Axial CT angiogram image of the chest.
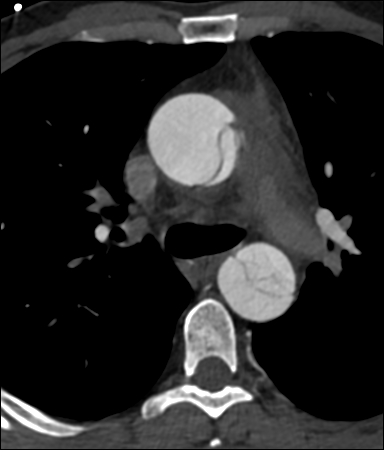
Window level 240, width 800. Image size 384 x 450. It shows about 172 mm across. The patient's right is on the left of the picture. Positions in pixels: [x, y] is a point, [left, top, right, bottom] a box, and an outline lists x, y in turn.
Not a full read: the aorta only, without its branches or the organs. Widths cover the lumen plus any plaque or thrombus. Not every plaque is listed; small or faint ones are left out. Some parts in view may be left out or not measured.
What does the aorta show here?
Ascending aorta: [149, 95, 237, 183]
- finding: dissected, with a true and a false lumen
- size: diameter about 41 mm
- true lumen: outline [225, 125, 237, 138, 233, 167, 230, 173, 218, 182, 202, 182, 202, 176, 211, 176, 212, 180, 225, 170, 222, 167, 223, 160, 217, 157, 216, 146, 216, 143, 221, 141, 221, 129], on the left posterior side, about 420 HU
- false lumen: outline [183, 95, 207, 96, 217, 101, 231, 115, 231, 119, 215, 131, 215, 156, 218, 162, 213, 172, 203, 174, 199, 182, 183, 183, 168, 176, 156, 162, 150, 149, 149, 129, 153, 117, 168, 101], about 410 HU
Descending aorta: [219, 243, 294, 320]
- finding: dissected, with a true and a false lumen
- size: diameter about 34 mm
- true lumen: [264, 263], along the left anterior wall
- false lumen: outline [231, 258, 242, 264, 243, 279, 246, 282, 267, 282, 290, 291, 291, 301, 288, 305, 279, 314, 263, 320, 245, 317, 237, 312, 219, 287, 222, 264], along the right posterior wall, about 390 HU
The ascending aorta is involved: Stanford type A.